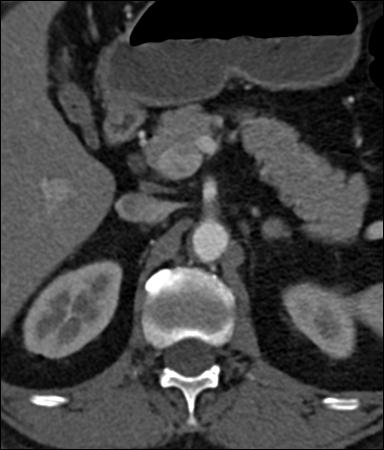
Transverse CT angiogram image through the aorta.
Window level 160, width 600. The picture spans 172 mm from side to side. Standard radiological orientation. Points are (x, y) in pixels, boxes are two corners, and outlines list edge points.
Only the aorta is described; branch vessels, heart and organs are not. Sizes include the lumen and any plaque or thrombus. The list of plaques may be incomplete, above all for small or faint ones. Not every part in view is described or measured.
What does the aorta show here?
Aorta (194, 221)-(228, 261): no aneurysm, dissection or stenosis, measuring 18 by 16 mm. Patent lumen: near 270 HU.